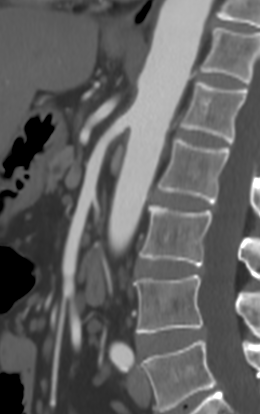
Sagittal CT angiogram reformat of the abdominal aorta.
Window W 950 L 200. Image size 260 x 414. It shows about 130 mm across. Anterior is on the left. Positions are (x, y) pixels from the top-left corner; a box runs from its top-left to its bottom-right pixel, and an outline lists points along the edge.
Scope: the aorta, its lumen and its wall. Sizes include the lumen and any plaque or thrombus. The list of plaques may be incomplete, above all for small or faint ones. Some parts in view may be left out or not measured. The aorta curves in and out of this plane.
Findings:
Aorta from the descending thoracic part to the abdominal part outline (165, 0) (212, 0) (212, 4) (135, 230) (122, 249) (114, 249) (108, 226) (130, 134) (130, 116) (124, 114) (124, 109) (138, 91) (138, 78): no aneurysm, dissection or stenosis, up to about 24 mm wide on this picture.
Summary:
No aneurysm, dissection or stenosis here.